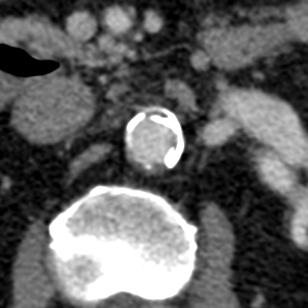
Transverse CT angiogram image through the abdomen.
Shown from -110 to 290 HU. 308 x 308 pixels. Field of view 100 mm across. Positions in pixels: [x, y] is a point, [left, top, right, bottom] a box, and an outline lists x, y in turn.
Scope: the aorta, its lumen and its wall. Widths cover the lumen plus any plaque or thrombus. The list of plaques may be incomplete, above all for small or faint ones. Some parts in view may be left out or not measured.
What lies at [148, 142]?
Lumen of the abdominal aorta.
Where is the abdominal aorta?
Outline [150, 106, 167, 108, 180, 123, 182, 152, 175, 165, 162, 162, 143, 165, 131, 156, 127, 147, 127, 123, 142, 108].
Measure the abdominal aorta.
Diameter about 20 mm.
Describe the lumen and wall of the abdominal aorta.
Lumen: about 180 HU. Calcified plaque: [171, 161], on the left posterior side; [174, 125], on the left anterior side.
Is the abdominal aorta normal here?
Not aneurysmal, dissected or narrowed.